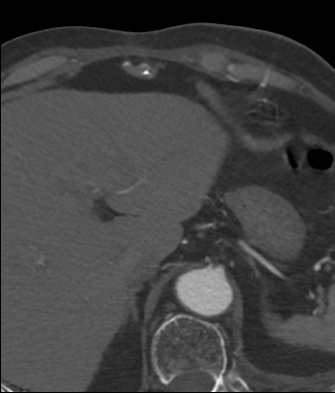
Axial CT angiography image of the abdomen.
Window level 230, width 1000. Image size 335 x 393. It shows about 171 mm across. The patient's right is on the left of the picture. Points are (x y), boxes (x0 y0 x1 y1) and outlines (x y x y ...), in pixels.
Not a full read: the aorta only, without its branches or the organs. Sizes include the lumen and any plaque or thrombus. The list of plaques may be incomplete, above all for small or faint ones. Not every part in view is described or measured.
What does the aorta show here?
[{"segment": "abdominal aorta", "location": "(178 270 231 313)", "finding": "not aneurysmal, dissected or narrowed", "size": "about 22 mm wide, cut at a slant"}]